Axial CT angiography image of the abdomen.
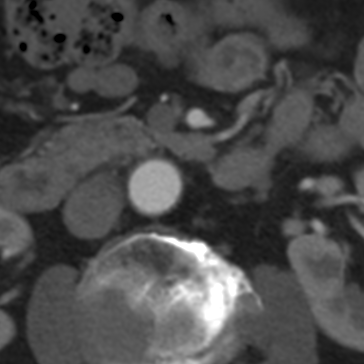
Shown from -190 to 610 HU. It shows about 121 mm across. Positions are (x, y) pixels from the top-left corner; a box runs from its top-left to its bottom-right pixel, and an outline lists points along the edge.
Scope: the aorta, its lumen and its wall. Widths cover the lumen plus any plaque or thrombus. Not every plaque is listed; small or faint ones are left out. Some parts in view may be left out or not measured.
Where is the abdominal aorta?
(131, 162)-(179, 209).
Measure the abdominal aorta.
Measuring 17 by 16 mm.
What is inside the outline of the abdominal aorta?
Contrast-filled lumen: about 330 HU.
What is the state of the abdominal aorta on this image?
No aneurysm, dissection or stenosis.